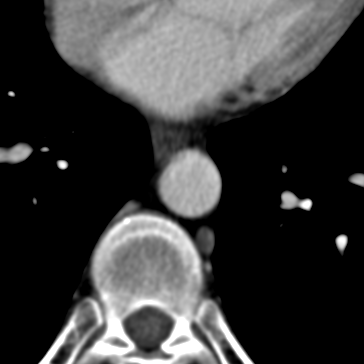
Axial CT angiogram image of the chest.
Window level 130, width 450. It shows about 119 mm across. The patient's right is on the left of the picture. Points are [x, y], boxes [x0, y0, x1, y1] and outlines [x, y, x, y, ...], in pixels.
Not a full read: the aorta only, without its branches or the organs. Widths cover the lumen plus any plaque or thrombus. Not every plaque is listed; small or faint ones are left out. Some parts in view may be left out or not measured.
FINDINGS
Descending aorta [161, 152, 219, 214]: normal, 21 x 19 mm. Contrast-filled lumen: near 210 HU.
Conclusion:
Normal aorta here.